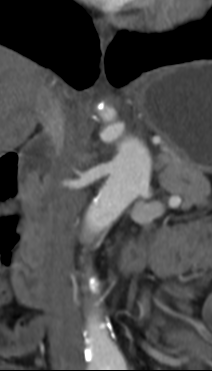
Coronal CT angiography reformat of the abdominal aorta.
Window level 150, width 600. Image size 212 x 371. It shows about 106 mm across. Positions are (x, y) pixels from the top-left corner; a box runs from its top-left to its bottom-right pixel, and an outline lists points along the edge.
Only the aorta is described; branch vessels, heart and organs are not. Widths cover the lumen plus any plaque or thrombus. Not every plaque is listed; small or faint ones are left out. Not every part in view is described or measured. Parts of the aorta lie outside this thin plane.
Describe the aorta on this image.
Abdominal aorta outline (126, 141) (140, 143) (149, 159) (147, 185) (145, 190) (138, 192) (129, 200) (107, 225) (99, 230) (91, 230) (87, 214) (92, 201) (99, 195) (103, 186) (107, 185) (111, 175) (110, 163) (116, 160) (122, 143): no aneurysm, dissection or stenosis, up to about 18 mm wide on this picture.
Abdominal aorta outline (90, 319) (108, 324) (103, 330) (107, 336) (112, 336) (108, 339) (119, 353) (125, 369) (89, 369) (84, 334) (88, 330): no aneurysm, dissection or stenosis, cut off-center by this plane. Calcified plaque: (87, 354); (107, 324).